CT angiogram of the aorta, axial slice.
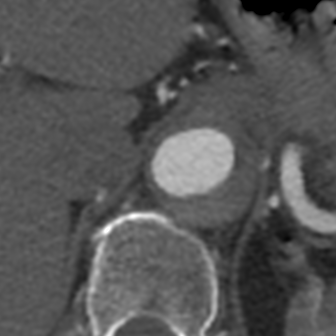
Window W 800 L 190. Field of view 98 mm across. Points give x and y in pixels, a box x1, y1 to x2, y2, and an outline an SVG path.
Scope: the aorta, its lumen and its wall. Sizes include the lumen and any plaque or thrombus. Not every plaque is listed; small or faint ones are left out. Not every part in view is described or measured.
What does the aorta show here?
Aorta outline M199 127L222 131L251 169L248 199L235 215L221 222L190 220L174 206L151 174L155 150L167 136Z: dissection, measuring 31 by 26 mm. True lumen: (x=192, y=160), along the right anterior wall. False lumen: (x=223, y=200), on the left posterior side, near 80 HU.